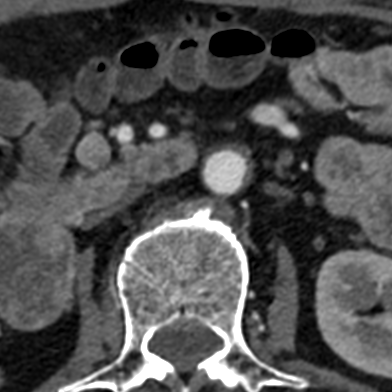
Axial CT angiogram image of the abdomen.
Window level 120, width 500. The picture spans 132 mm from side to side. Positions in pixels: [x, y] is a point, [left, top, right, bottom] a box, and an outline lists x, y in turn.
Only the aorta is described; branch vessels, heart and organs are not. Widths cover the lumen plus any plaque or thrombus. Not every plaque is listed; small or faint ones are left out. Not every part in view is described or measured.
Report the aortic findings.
Abdominal aorta outline [218, 153, 231, 153, 243, 161, 243, 173, 231, 191, 216, 191, 206, 181, 206, 165]: no aneurysm, dissection or stenosis, 14 x 13 mm.